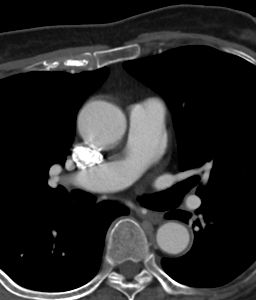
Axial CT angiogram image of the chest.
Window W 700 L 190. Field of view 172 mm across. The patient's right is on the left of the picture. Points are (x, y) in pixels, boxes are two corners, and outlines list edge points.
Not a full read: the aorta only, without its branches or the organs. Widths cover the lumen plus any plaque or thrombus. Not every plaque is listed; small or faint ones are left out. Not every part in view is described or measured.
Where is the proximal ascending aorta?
(78, 101)-(125, 144).
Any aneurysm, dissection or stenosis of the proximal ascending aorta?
No aneurysm, dissection or stenosis.
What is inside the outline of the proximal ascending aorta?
Lumen: about 300 HU.
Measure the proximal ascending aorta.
Measuring 33 by 30 mm.
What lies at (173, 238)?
Lumen of the descending aorta.
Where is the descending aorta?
(157, 221)-(193, 255).
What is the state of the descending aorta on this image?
Single lumen, without aneurysm or stenosis.
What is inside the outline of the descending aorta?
Lumen: outline (170, 222) (183, 226) (188, 233) (188, 242) (186, 246) (176, 253) (164, 250) (157, 242) (158, 230) (163, 225), about 280 HU. Non-calcified plaque or thrombus: (191, 241), on the left side.
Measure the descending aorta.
Diameter about 24 mm.